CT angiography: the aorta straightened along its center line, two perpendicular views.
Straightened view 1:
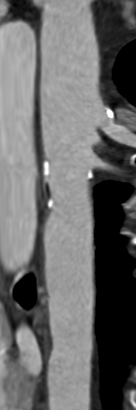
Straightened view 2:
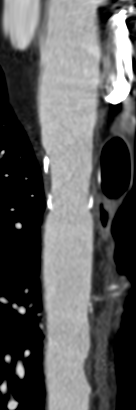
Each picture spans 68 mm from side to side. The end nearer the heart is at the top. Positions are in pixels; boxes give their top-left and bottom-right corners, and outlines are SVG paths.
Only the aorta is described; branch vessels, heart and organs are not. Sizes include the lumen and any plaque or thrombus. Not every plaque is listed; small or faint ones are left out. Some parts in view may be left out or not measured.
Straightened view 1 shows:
Aorta from the ascending part to the descending thoracic part outline M33 0H90L94 4L89 8L98 51L97 86L101 100L113 110L96 140L90 171L94 328L89 409H45L44 311L48 302L42 285L46 283L47 220L43 213L48 195L40 112L43 8Z: no aneurysm, dissection or stenosis, greatest width here about 32 mm. Non-calcified wall material: (x=48, y=340), near 30 HU. Calcified plaque: (x=46, y=165); (x=50, y=203); (x=90, y=175); (x=110, y=113).
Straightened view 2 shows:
Aorta from the ascending part to the descending thoracic part outline M48 0L102 1L95 9L102 83L93 129L94 205L89 212L94 313L90 409H45L43 239L48 207L38 86L40 28Z: not aneurysmal, dissected or narrowed, up to about 30 mm wide on this picture. Non-calcified wall material: (x=47, y=180); (x=87, y=366). Calcified plaque: (x=46, y=161); (x=49, y=204); (x=90, y=204).
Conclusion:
No aneurysm, dissection or stenosis here. Atherosclerosis, with calcified plaque and non-calcified plaque or thrombus.